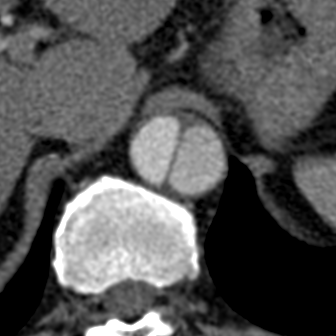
Transverse CT angiogram image through the aorta.
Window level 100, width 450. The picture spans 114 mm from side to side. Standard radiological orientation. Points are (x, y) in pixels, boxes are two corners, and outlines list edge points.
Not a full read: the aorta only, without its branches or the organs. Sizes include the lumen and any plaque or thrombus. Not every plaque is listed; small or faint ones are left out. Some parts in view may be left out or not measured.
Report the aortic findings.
[{"segment": "aorta", "location": "outline (166, 113) (186, 113) (194, 117) (220, 143) (222, 169) (218, 177) (200, 191) (162, 193) (146, 181) (134, 163) (132, 141) (144, 125)", "finding": "dissected, with a true and a false lumen", "size": "31 x 27 mm", "true lumen": "outline (156, 117) (170, 117) (178, 125) (176, 144) (159, 183) (144, 177) (132, 157) (132, 141) (140, 129), along the right wall, about 200 HU", "false lumen": "(198, 164), on the left side, near 150 HU", "non-calcified wall material": "(166, 187), on the posterior side; outline (174, 113) (186, 113) (201, 124) (200, 128) (192, 128) (183, 135) (185, 142) (182, 144) (176, 140) (180, 126) (173, 118), on the anterior side"}]